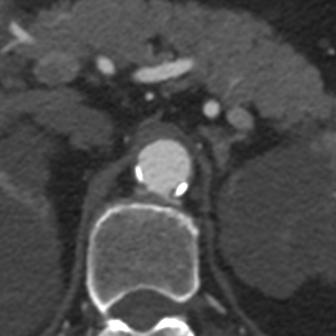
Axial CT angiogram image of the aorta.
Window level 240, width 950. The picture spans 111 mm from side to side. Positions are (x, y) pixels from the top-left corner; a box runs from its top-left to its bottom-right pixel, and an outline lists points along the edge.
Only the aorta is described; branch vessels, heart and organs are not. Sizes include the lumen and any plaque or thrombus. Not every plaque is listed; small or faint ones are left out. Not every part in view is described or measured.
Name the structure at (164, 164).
Lumen of the aorta.
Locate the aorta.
Outline (156, 140) (175, 140) (187, 152) (187, 188) (179, 196) (148, 192) (133, 175) (137, 155).
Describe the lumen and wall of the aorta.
Lumen: near 410 HU. Wall calcification: (139, 174), along the right wall; (182, 188), on the left posterior side.
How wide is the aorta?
Diameter about 19 mm.
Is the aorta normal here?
Not aneurysmal, dissected or narrowed.